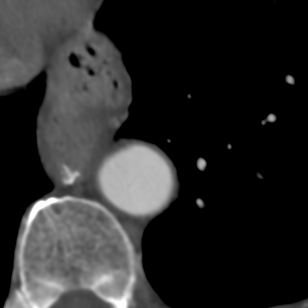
CT angiogram of the chest, axial slice.
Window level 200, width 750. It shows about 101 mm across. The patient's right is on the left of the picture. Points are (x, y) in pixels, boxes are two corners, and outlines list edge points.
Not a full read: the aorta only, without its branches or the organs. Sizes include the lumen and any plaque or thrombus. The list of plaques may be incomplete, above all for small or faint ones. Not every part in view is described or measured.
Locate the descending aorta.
(99, 141)-(174, 216).
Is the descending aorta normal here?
No aneurysm, dissection or stenosis.
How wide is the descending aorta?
About 25 mm across.
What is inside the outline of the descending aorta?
Lumen: about 360 HU.